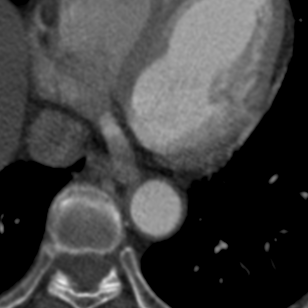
Transverse CT angiogram image through the chest.
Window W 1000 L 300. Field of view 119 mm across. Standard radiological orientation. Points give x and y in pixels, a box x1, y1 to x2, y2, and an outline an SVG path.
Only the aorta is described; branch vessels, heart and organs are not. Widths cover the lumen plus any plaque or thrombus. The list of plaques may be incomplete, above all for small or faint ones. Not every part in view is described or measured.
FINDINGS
Descending aorta outline M147 182H163L179 198V217L174 226L161 235L142 231L131 217L133 194Z: no aneurysm, dissection or stenosis, measuring 21 by 19 mm.
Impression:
No aneurysm, dissection or stenosis here.